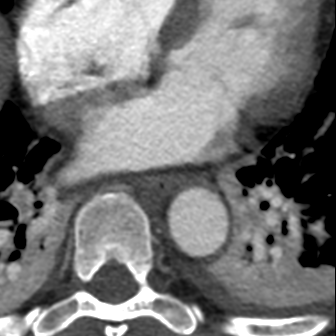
CT angiography of the chest, axial slice.
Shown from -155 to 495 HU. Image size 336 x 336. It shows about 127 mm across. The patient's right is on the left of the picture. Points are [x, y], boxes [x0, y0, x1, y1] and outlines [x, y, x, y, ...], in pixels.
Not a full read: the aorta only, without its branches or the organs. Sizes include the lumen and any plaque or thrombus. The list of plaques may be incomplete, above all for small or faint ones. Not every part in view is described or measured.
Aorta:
Descending thoracic aorta outline [188, 191, 205, 191, 214, 196, 223, 203, 228, 214, 228, 229, 223, 241, 210, 252, 194, 254, 172, 234, 172, 205]: normal, 24 x 22 mm. Lumen: about 300 HU.
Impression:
Normal aorta here.